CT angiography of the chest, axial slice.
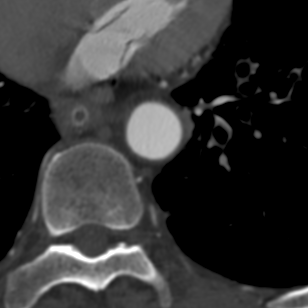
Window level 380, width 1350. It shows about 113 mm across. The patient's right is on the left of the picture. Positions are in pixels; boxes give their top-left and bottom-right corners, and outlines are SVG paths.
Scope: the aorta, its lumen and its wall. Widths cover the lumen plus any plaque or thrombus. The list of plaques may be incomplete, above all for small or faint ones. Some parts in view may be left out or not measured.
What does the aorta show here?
Descending aorta x1=125 y1=101 x2=181 y2=159: single lumen, without aneurysm or stenosis, about 21 mm across. Patent lumen: about 660 HU.